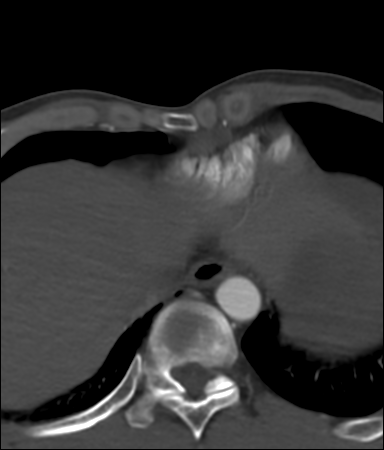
Transverse CT angiogram image through the aorta.
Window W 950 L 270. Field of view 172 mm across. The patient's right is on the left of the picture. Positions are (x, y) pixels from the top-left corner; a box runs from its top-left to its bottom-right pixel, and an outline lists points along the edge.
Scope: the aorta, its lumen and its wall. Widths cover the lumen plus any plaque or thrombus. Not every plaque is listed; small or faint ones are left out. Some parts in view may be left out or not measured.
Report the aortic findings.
Aorta (218, 278)-(260, 318): unremarkable, about 19 mm across.